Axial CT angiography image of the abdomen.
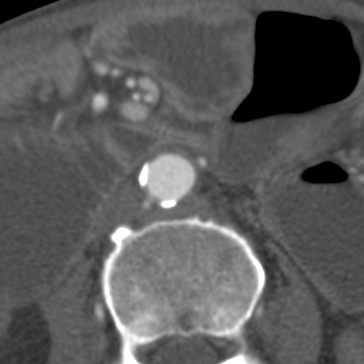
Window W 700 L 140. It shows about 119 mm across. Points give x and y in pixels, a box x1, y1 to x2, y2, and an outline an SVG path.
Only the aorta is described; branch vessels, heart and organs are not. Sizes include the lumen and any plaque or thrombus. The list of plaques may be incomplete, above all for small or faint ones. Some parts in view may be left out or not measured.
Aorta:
Abdominal aorta x1=137 y1=153 x2=198 y2=207: no aneurysm, dissection or stenosis, measuring 20 by 18 mm. Lumen: outline M160 155L182 157L194 169L192 186L179 199H158L148 193L150 163Z, near 320 HU. Calcified plaque: (x=143, y=178), on the right side; (x=168, y=204), along the posterior wall.
Summary:
No aneurysm, dissection or stenosis here. Atherosclerosis, with aortic wall calcification.